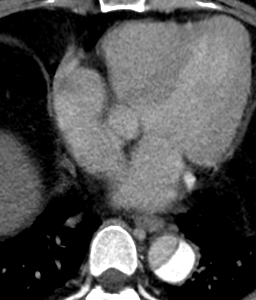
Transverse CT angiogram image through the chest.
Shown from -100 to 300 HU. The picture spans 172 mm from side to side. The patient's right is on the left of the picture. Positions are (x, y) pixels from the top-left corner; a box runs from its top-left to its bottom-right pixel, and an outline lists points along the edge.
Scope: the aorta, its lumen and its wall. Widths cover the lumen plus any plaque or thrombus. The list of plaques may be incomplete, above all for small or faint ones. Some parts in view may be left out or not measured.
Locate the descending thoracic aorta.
(149, 235)-(195, 282).
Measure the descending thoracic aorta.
About 32 mm across.
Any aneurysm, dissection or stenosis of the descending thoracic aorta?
Dissection, with two lumens.
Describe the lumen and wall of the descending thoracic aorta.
True lumen: outline (164, 236) (171, 236) (176, 239) (174, 245) (167, 246) (168, 248) (174, 249) (176, 251) (175, 253) (172, 256) (170, 254) (167, 255) (167, 260) (155, 261) (154, 258) (150, 259) (149, 252) (151, 247) (159, 238), on the right anterior side. False lumen: outline (180, 240) (184, 241) (192, 249) (195, 256) (194, 263) (183, 280) (170, 282) (162, 279) (154, 272) (154, 269) (159, 267) (152, 265) (152, 263) (154, 261) (164, 262) (169, 260) (176, 253), along the left posterior wall, near 330 HU.